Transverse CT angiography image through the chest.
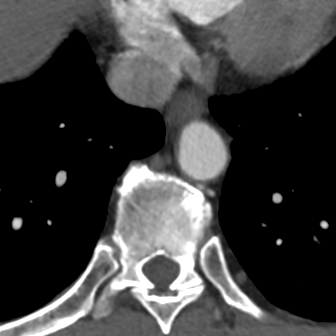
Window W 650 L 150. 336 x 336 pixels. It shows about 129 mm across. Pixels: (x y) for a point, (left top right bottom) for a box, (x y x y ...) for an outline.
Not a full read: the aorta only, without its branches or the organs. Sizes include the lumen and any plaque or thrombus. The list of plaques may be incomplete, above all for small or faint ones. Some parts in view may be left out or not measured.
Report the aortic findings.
Descending aorta: outline (191 122 206 124 220 137 225 147 225 164 209 179 193 179 179 163 180 137)
- finding: no aneurysm, dissection or stenosis
- size: short axis about 18 mm (oblique cut)
- lumen: about 290 HU